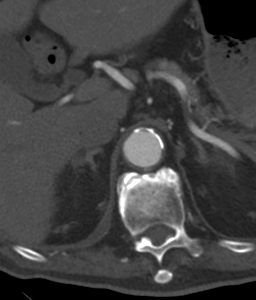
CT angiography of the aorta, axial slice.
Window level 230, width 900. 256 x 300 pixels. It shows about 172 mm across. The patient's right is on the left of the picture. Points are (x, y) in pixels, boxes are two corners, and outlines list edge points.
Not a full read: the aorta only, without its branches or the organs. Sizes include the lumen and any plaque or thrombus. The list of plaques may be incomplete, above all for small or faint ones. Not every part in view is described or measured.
Aorta:
Aorta (121, 127)-(165, 171): mild dilatation, measuring 30 by 30 mm. Contrast-filled lumen: outline (143, 129) (156, 139) (160, 150) (158, 160) (148, 166) (141, 166) (133, 163) (129, 160) (124, 151) (124, 144) (131, 134) (138, 133), near 340 HU. Non-calcified plaque or thrombus: outline (122, 144) (124, 154) (128, 160) (141, 167) (148, 167) (156, 163) (161, 155) (161, 150) (164, 149) (165, 153) (161, 162) (156, 167) (147, 171) (139, 171) (130, 167) (125, 162) (121, 153), on the posterior side. Wall calcification: (137, 130), along the anterior wall; (161, 144), along the left anterior wall.
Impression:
Mild dilatation of the aorta. Calcified plaque and non-calcified plaque or thrombus.